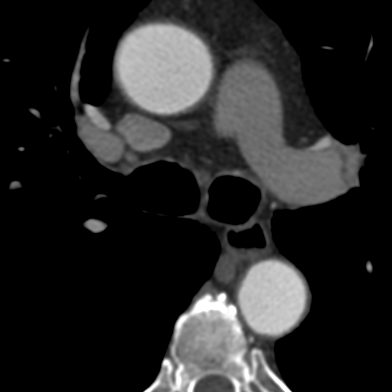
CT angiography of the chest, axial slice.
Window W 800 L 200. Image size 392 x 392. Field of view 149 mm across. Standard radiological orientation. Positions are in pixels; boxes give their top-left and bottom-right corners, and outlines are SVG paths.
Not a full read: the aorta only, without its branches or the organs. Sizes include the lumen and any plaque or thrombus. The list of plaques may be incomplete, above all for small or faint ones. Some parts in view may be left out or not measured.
Findings:
Ascending aorta x1=118 y1=26 x2=210 y2=111: single lumen, without aneurysm or stenosis, diameter about 34 mm.
Descending thoracic aorta x1=239 y1=262 x2=304 y2=333: not aneurysmal, dissected or narrowed, measuring 28 by 25 mm.
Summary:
No aneurysm, dissection or stenosis here.